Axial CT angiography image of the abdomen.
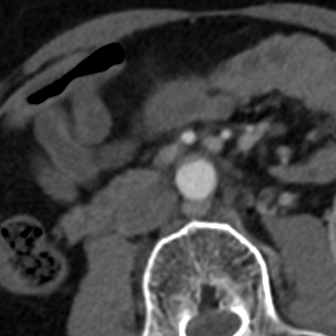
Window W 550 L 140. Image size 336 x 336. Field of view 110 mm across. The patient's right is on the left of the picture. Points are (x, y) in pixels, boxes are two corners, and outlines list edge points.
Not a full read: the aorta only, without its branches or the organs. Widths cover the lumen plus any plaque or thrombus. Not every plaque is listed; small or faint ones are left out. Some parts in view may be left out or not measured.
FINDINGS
Abdominal aorta outline (192, 161) (205, 161) (213, 169) (213, 186) (202, 199) (191, 199) (178, 186) (178, 171): not aneurysmal, dissected or narrowed, diameter about 12 mm. Contrast-filled lumen: about 260 HU.
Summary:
No aneurysm, dissection or stenosis here.